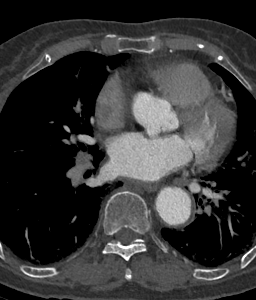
Axial CT angiogram image of the chest.
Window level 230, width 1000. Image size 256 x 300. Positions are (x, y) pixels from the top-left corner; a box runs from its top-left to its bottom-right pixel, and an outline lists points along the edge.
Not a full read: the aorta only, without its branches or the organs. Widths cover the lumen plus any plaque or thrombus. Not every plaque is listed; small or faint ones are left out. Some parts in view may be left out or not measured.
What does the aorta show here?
Descending thoracic aorta outline (169, 186) (177, 186) (184, 189) (189, 194) (194, 204) (194, 213) (191, 220) (187, 224) (180, 227) (172, 227) (165, 224) (160, 219) (155, 209) (155, 200) (158, 193) (162, 189): no dissection or stenosis seen. Contrast-filled lumen: (173, 206), near 460 HU. Non-calcified plaque or thrombus: outline (191, 201) (193, 201) (194, 204) (194, 213) (191, 220) (183, 226) (172, 227) (172, 225) (183, 223) (189, 217), along the left posterior wall.